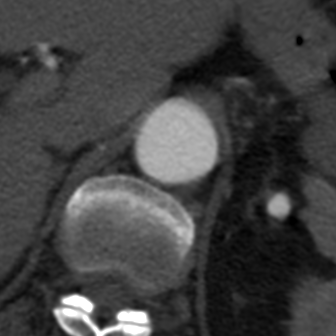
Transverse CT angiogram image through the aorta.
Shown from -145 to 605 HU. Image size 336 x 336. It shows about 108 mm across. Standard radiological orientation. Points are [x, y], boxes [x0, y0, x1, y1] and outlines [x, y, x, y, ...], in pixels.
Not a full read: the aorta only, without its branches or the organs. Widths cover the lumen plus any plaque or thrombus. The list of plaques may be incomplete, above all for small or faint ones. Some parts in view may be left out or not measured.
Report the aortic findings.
Aorta outline [166, 102, 186, 102, 194, 106, 213, 129, 215, 159, 194, 178, 164, 182, 150, 176, 139, 163, 137, 142, 141, 127, 147, 117]: not aneurysmal, dissected or narrowed, 26 x 25 mm.